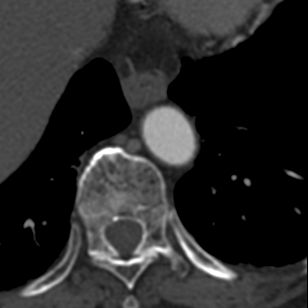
Axial CT angiography image of the aorta.
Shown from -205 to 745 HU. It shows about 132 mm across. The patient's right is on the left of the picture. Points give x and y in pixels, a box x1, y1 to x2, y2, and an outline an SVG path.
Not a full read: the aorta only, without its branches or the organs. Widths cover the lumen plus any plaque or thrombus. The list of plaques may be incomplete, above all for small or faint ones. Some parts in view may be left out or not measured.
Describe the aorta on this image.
Aorta: x1=144 y1=107 x2=193 y2=163
- finding: single lumen, without aneurysm or stenosis
- size: about 20 mm wide, cut at a slant